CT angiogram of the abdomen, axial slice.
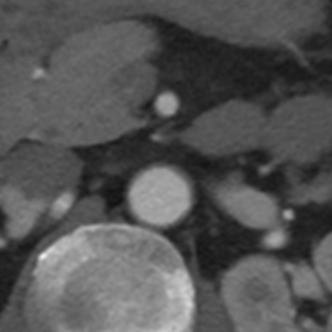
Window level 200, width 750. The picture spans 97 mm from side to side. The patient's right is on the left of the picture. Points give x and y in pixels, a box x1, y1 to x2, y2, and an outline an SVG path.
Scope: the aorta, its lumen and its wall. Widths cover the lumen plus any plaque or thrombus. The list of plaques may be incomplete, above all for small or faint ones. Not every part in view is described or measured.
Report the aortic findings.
Abdominal aorta x1=130 y1=169 x2=189 y2=225: not aneurysmal, dissected or narrowed, measuring 18 by 17 mm. Patent lumen: near 300 HU.